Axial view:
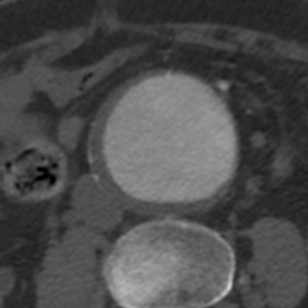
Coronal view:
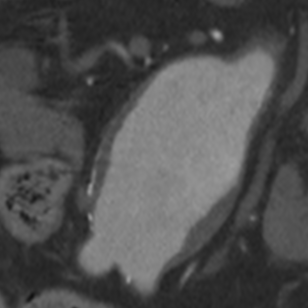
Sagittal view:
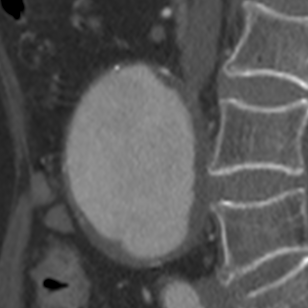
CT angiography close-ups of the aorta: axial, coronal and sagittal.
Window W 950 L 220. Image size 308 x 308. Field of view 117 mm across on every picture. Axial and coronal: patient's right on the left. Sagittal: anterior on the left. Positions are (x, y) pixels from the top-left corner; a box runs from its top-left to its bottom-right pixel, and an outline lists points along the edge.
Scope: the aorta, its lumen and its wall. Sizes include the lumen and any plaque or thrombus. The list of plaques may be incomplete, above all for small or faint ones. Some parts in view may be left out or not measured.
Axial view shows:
Abdominal aorta (89, 72)-(236, 217): aneurysmal, 56 x 55 mm. Lumen: outline (165, 74) (184, 74) (206, 85) (220, 99) (233, 125) (235, 166) (231, 177) (208, 197) (195, 201) (158, 202) (131, 197) (113, 181) (106, 167) (103, 136) (113, 108) (133, 85). Non-calcified plaque or thrombus: outline (138, 76) (143, 79) (123, 94) (105, 124) (102, 136) (105, 167) (112, 181) (122, 191) (144, 202) (195, 202) (208, 198) (223, 184) (228, 185) (216, 201) (199, 211) (173, 217) (149, 217) (120, 202) (97, 177) (90, 151) (90, 135) (97, 114) (108, 97), on the right posterior side, near 40 HU.
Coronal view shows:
Abdominal aorta (80, 51)-(281, 262): aneurysmal dilatation, up to about 53 mm wide on this picture. Non-calcified plaque or thrombus: (102, 167); (204, 228).
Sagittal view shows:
Abdominal aorta (63, 60)-(210, 263): aneurysmal dilatation, up to about 54 mm wide on this picture. Non-calcified plaque or thrombus: (113, 250); (200, 145).
IMPRESSION
Aneurysm of the abdominal aorta. Non-calcified plaque or thrombus.